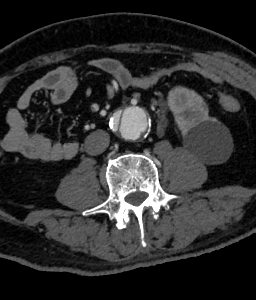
CT angiography of the abdomen, axial slice.
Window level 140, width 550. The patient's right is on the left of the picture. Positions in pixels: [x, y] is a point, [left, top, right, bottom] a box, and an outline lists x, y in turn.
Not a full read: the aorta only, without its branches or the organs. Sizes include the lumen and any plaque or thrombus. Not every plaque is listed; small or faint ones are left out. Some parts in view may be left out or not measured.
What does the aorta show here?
Abdominal aorta [107, 105, 150, 139]: dissection, with two lumens. True lumen: outline [118, 110, 121, 110, 119, 117, 120, 121, 117, 130, 113, 131, 112, 128, 114, 118, 111, 114], on the right side, about 230 HU. False lumen: outline [133, 105, 141, 108, 146, 113, 146, 121, 150, 121, 146, 129, 140, 133, 139, 137, 136, 139, 125, 139, 120, 132, 122, 113, 124, 109], about 240 HU. Calcified plaque: [111, 123], on the right side; [149, 123], on the left posterior side.